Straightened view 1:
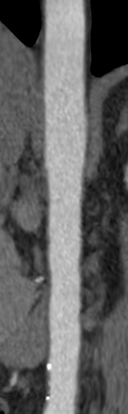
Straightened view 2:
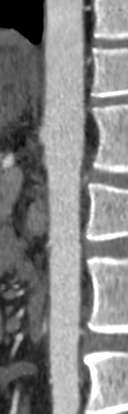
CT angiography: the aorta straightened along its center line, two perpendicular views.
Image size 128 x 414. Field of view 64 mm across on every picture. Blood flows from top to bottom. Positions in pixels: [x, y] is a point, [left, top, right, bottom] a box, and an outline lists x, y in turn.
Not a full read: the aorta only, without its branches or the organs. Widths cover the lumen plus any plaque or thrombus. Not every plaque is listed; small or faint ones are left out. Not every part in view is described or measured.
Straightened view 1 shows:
Aorta from the descending thoracic part to the abdominal part [42, 0, 85, 413]: no aneurysm, dissection or stenosis, greatest width here about 20 mm. Wall calcification: [49, 366].
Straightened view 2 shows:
Aorta from the descending thoracic part to the abdominal part [40, 0, 83, 413]: not aneurysmal, dissected or narrowed, up to about 20 mm wide on this picture. Non-calcified wall material: [47, 261]; [48, 249].
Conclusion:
No aneurysm, dissection or stenosis here. Atherosclerosis, with calcified and non-calcified wall material.